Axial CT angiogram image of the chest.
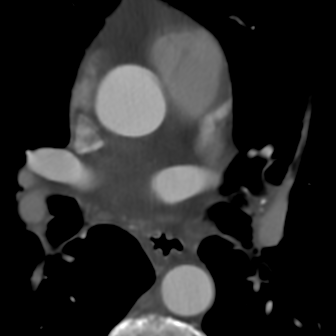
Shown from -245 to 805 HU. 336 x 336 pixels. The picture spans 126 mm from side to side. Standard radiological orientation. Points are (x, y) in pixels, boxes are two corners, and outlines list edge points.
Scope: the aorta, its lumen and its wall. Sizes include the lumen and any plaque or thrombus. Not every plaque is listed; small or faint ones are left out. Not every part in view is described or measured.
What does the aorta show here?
Proximal ascending aorta (95, 64)-(164, 135): not aneurysmal, dissected or narrowed, measuring 28 by 26 mm. Patent lumen: near 440 HU.
Descending thoracic aorta (163, 266)-(211, 314): no aneurysm, dissection or stenosis, about 18 mm across.